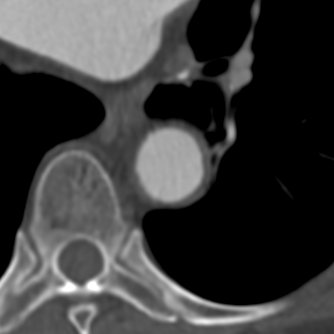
Axial CT angiogram image of the chest.
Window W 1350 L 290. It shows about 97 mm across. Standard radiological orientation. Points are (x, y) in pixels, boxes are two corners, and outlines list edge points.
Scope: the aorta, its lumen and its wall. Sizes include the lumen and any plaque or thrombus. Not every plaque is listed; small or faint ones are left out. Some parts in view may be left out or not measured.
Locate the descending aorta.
(136, 129)-(202, 202).
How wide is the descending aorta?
Diameter about 21 mm.
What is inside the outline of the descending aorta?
Lumen: near 500 HU.
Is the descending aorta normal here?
No aneurysm, dissection or stenosis.